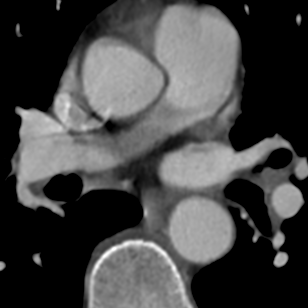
Transverse CT angiogram image through the chest.
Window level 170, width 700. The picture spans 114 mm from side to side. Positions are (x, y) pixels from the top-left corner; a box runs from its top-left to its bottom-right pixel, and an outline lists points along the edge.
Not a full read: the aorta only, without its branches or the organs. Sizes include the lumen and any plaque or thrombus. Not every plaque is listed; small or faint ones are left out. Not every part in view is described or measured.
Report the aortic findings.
Proximal ascending aorta outline (93, 46) (123, 46) (129, 52) (142, 56) (162, 76) (155, 96) (132, 113) (98, 113) (90, 105) (83, 87) (85, 59): normal, 29 x 25 mm. Contrast-filled lumen: about 280 HU.
Descending thoracic aorta outline (191, 197) (213, 201) (226, 212) (231, 223) (229, 245) (218, 256) (205, 262) (181, 256) (169, 236) (172, 212) (181, 201): unremarkable, about 24 mm across. Contrast-filled lumen: near 270 HU.